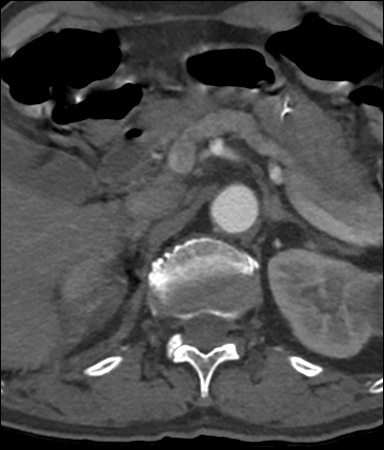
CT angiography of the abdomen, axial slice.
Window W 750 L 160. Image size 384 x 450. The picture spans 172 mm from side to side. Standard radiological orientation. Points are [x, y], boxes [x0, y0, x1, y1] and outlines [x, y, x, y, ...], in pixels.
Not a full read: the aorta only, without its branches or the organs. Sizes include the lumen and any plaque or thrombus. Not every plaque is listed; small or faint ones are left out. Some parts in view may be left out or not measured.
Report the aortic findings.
Abdominal aorta outline [231, 186, 245, 189, 255, 199, 255, 217, 247, 228, 239, 231, 225, 230, 212, 214, 216, 198]: not aneurysmal, dissected or narrowed, 20 x 20 mm.